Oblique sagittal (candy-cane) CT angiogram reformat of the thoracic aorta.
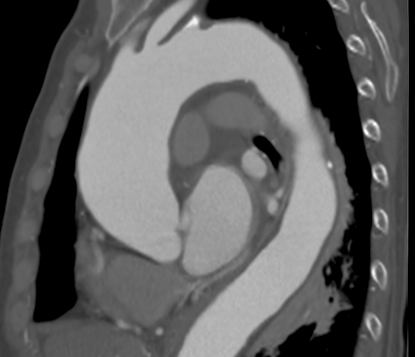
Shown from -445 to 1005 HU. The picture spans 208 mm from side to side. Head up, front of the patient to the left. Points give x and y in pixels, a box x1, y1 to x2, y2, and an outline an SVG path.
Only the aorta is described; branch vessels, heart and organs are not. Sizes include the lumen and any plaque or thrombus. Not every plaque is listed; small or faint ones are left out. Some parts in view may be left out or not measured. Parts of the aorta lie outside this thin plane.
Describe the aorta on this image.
Aorta from the ascending part to the arch outline M191 15L199 18L200 30L224 23L225 79L192 91L179 105L170 127L166 176L178 216H95L81 190L78 156L97 95L119 52L130 47L140 52L145 42L158 38L156 43L164 45Z: aneurysmal, greatest width here about 44 mm. Calcified plaque: (x=194, y=21).
Aorta from the arch to the diaphragm outline M225 22L260 30L297 73L309 123L328 130L317 141L333 160L328 173L335 209L321 243L326 246L319 248L327 251L315 255L303 280L233 356H179L199 317L279 233L295 183L290 153L298 138L283 129L288 125L256 86L226 79Z: no aneurysm, dissection or stenosis, up to about 25 mm wide on this picture. Calcified plaque: (x=329, y=165).